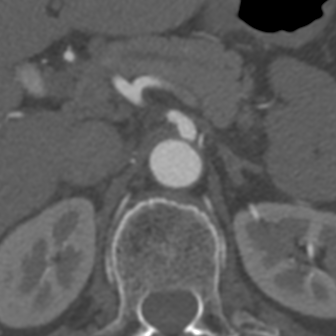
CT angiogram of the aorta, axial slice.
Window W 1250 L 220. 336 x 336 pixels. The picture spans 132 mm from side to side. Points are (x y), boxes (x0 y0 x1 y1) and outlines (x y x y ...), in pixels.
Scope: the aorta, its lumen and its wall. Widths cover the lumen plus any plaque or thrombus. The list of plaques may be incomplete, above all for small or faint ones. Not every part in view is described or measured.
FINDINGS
Aorta (149 139 201 186): single lumen, without aneurysm or stenosis, measuring 21 by 19 mm. Lumen: about 450 HU.
Conclusion:
No aneurysm, dissection or stenosis here.